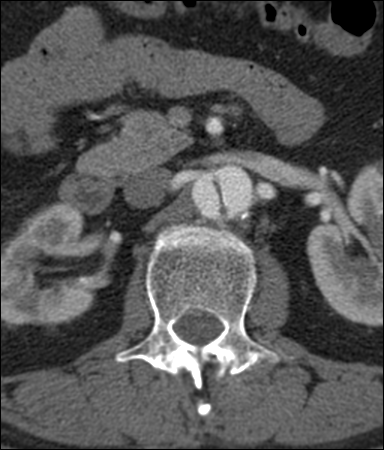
Transverse CT angiography image through the abdomen.
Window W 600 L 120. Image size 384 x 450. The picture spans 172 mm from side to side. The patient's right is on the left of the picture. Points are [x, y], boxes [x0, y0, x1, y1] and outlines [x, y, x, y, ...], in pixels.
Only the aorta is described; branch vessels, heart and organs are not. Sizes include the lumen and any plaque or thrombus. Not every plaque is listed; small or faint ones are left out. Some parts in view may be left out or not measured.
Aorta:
Abdominal aorta outline [209, 165, 233, 165, 239, 167, 249, 178, 252, 197, 243, 215, 208, 219, 198, 215, 191, 208, 186, 197, 188, 183, 202, 167]: dissected, with a true and a false lumen, 30 x 25 mm. True lumen: outline [227, 165, 240, 168, 251, 182, 251, 203, 245, 210, 231, 217, 228, 217, 228, 209, 224, 205, 222, 185, 215, 179, 214, 174, 214, 171], along the left wall, near 260 HU. False lumen: outline [198, 173, 210, 174, 212, 186, 218, 195, 218, 218, 203, 215, 195, 204, 192, 188], on the right side, near 250 HU. Non-calcified wall material: outline [189, 182, 192, 182, 191, 197, 200, 214, 197, 214, 188, 203, 186, 188], on the right side; [223, 210], on the posterior side.
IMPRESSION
Dissection of the abdominal aorta.